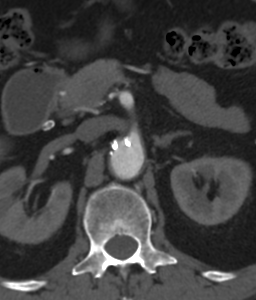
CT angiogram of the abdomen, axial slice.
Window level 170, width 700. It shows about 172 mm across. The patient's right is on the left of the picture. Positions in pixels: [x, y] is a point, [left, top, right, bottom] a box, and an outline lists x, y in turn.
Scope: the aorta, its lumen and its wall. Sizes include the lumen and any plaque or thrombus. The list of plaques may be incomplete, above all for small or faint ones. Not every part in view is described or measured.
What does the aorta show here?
Abdominal aorta [111, 138, 143, 177]: single lumen, without aneurysm or stenosis, about 21 mm wide, cut at a slant.